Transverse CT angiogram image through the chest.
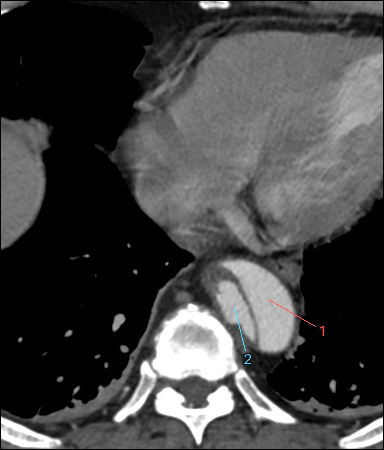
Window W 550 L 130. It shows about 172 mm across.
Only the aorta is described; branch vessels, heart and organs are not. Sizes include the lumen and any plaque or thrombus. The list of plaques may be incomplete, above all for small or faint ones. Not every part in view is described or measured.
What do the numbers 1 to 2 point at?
1. False lumen of the descending thoracic aorta.
2. True lumen of the descending thoracic aorta.
Dissection of the descending thoracic aorta.